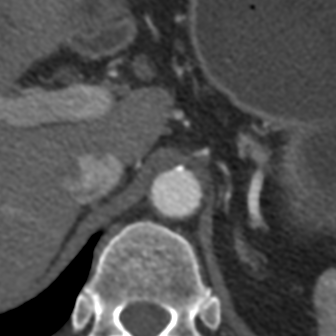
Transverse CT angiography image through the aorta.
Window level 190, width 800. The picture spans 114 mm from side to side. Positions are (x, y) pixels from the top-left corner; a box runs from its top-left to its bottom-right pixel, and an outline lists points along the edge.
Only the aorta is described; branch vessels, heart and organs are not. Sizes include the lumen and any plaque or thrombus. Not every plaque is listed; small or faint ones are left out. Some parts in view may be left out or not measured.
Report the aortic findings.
Aorta (151, 165)-(199, 215): single lumen, without aneurysm or stenosis, about 17 mm across. Lumen: near 340 HU. Wall calcification: (180, 168), along the anterior wall.